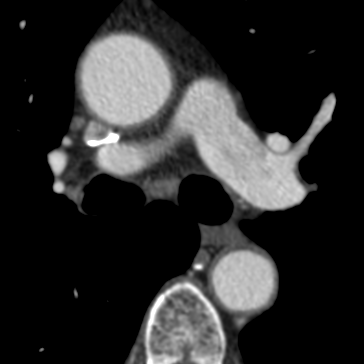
CT angiogram of the chest, axial slice.
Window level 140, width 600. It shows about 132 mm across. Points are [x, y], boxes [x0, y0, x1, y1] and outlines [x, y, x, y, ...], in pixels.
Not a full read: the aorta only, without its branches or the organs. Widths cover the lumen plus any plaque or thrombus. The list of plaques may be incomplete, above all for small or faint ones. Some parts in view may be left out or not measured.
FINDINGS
Ascending aorta outline [112, 34, 128, 34, 144, 40, 157, 51, 170, 72, 168, 97, 149, 118, 141, 122, 109, 124, 90, 109, 82, 92, 82, 62, 93, 44]: no aneurysm, dissection or stenosis, measuring 34 by 32 mm.
Descending thoracic aorta outline [231, 252, 252, 252, 261, 255, 271, 265, 273, 290, 261, 306, 231, 309, 217, 297, 213, 270, 220, 259]: single lumen, without aneurysm or stenosis, 23 x 21 mm.
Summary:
No aneurysm, dissection or stenosis here.